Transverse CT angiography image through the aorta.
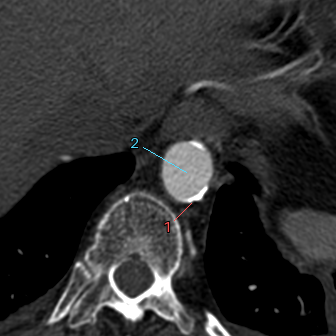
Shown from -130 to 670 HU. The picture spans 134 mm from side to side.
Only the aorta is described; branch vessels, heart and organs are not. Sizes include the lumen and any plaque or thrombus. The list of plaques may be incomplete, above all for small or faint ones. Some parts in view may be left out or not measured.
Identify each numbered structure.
1. Wall calcification in the aorta.
2. Patent lumen of the aorta.
No aneurysm, dissection or stenosis here. Aortic wall calcification.